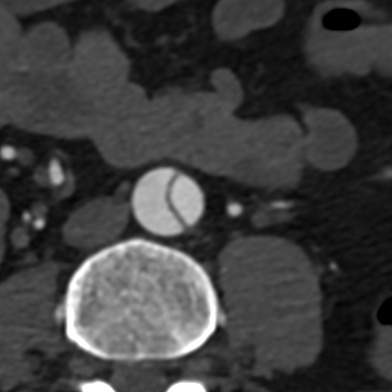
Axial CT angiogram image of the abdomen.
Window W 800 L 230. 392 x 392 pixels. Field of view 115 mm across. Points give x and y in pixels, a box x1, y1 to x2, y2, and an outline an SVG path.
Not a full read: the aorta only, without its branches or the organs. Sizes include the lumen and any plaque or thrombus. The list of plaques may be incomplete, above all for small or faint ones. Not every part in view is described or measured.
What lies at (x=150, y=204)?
False lumen of the abdominal aorta.
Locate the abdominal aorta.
x1=133 y1=167 x2=203 y2=234.
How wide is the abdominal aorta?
Diameter about 20 mm.
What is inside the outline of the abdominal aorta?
True lumen: outline M170 168L191 178L203 195L201 215L191 225L176 219L177 213L165 195V188L172 184L168 182Z, on the left side. False lumen: (x=150, y=204), along the right wall, near 380 HU.
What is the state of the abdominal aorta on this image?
Dissection.